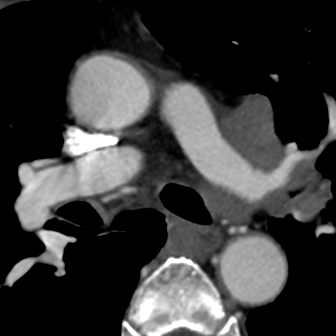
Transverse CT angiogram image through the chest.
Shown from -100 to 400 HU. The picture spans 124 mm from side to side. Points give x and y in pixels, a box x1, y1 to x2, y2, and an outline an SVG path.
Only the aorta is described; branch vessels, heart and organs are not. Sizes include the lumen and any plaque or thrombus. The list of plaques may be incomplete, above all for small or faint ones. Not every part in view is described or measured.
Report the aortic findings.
Ascending aorta x1=71 y1=56 x2=151 y2=129: no aneurysm, dissection or stenosis, 30 x 27 mm.
Descending thoracic aorta x1=217 y1=237 x2=285 y2=305: no aneurysm, dissection or stenosis, 26 x 25 mm.